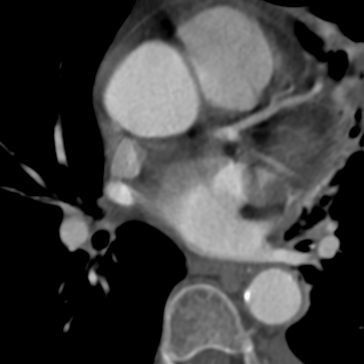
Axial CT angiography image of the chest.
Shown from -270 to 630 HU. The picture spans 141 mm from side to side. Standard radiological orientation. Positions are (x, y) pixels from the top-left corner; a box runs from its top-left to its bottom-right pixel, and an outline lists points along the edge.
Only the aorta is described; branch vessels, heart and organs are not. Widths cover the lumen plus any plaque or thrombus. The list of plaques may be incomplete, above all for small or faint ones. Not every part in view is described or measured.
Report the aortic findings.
Ascending aorta: (105, 44)-(198, 136)
- finding: borderline in width, below aneurysm size; no dissection or stenosis
- size: about 36 mm across
- contrast-filled lumen: near 370 HU
Descending thoracic aorta: (242, 269)-(300, 324)
- finding: not aneurysmal, dissected or narrowed
- size: about 22 mm across
- contrast-filled lumen: about 340 HU
- calcified plaque: (247, 295), along the right wall